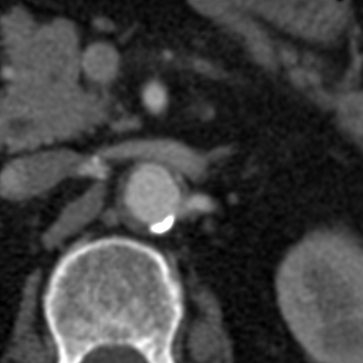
CT angiogram of the abdomen, axial slice.
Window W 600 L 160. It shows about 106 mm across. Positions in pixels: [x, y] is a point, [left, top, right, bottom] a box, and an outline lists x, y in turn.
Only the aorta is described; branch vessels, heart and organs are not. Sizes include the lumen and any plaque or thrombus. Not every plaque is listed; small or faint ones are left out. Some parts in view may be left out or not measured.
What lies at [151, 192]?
Contrast-filled lumen of the abdominal aorta.
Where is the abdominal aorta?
[118, 164, 184, 234].
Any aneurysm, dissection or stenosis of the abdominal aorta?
No aneurysm, dissection or stenosis.
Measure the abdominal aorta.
About 20 mm across.
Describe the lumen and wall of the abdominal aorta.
Contrast-filled lumen: [151, 192]. Non-calcified wall material: [130, 218], on the right posterior side, about 50 HU. Calcified plaque: [161, 227], along the left posterior wall.